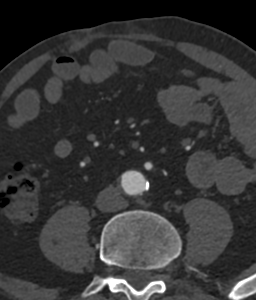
Axial CT angiography image of the abdomen.
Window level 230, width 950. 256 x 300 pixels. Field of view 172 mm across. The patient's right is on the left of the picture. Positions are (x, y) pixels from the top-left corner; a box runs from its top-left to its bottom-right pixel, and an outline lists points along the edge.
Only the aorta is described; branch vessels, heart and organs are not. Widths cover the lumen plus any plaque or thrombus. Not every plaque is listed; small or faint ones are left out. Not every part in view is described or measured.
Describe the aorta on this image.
[{"segment": "abdominal aorta", "location": "outline (127, 172) (137, 172) (148, 182) (148, 188) (144, 193) (127, 195) (118, 188) (118, 178)", "finding": "single lumen, without aneurysm or stenosis", "size": "about 16 mm wide, cut at a slant", "patent lumen": "(132, 183)", "non-calcified plaque or thrombus": "(119, 184), along the right wall, near 50 HU", "calcified plaque": "(147, 184), on the left side"}]